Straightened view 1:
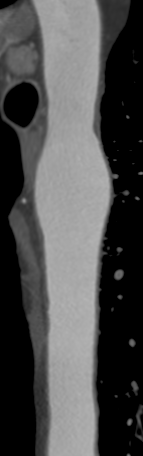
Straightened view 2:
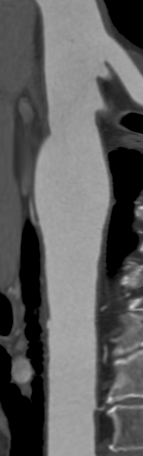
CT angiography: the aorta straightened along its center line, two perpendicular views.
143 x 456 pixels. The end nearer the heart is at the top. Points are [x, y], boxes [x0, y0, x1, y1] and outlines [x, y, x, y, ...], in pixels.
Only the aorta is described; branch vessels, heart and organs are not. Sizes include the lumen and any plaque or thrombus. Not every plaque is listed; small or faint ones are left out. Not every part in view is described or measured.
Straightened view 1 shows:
Aorta from the ascending part to the arch [35, 0, 98, 124]: not aneurysmal, dissected or narrowed.
Aorta from the arch to the descending thoracic part [34, 122, 111, 265]: aneurysmal.
Descending aorta [47, 261, 96, 455]: not aneurysmal, dissected or narrowed.
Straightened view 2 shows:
Aorta from the ascending part to the arch [38, 0, 122, 125]: not aneurysmal, dissected or narrowed.
Aorta from the arch to the descending thoracic part [32, 120, 112, 267]: aneurysmal.
Descending aorta [46, 261, 96, 455]: no aneurysm, dissection or stenosis.
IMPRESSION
Aneurysm of the aortic arch and descending aorta.